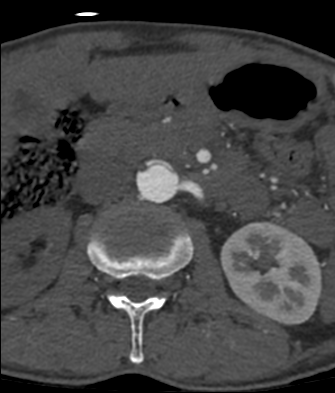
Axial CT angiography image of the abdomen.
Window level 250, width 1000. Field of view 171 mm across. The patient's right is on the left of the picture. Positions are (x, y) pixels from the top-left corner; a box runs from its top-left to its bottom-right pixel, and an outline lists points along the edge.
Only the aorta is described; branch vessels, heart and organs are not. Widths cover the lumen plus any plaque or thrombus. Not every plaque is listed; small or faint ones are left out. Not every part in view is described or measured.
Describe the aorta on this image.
Abdominal aorta (136, 160)-(180, 202): dissection, diameter about 21 mm. True lumen: (153, 162), on the anterior side, about 360 HU. False lumen: outline (156, 164) (170, 168) (175, 174) (175, 181) (180, 185) (168, 199) (161, 202) (144, 198) (140, 194) (136, 182) (136, 176) (140, 172) (147, 172) (150, 166), about 480 HU.